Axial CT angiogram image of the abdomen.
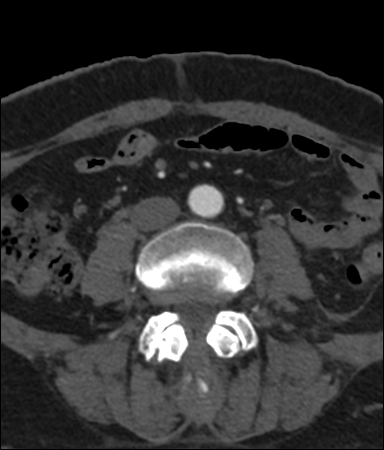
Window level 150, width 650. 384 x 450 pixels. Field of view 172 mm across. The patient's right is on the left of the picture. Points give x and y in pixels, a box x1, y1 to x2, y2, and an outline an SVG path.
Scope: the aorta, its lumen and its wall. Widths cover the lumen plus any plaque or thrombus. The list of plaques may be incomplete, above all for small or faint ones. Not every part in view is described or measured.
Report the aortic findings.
Abdominal aorta outline M201 186H213L219 190L221 206L216 212L199 213L192 207V192Z: normal, 14 x 12 mm.